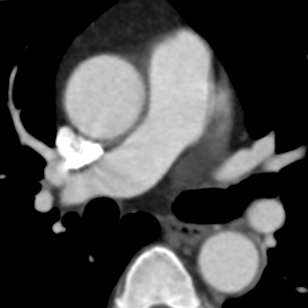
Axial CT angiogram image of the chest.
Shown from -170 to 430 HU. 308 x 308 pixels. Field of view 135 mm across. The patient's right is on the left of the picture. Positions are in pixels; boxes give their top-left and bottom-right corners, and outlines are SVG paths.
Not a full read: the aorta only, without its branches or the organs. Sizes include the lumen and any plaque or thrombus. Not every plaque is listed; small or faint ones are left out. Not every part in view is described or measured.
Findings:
Ascending aorta x1=67 y1=57 x2=142 y2=137: slightly wide (borderline), with no dissection or stenosis, 36 x 33 mm. Lumen: about 290 HU.
Descending thoracic aorta x1=199 y1=232 x2=256 y2=291: unremarkable, diameter about 26 mm.
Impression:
Borderline calibre of the ascending aorta.